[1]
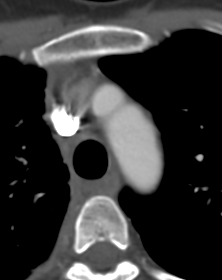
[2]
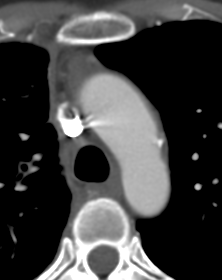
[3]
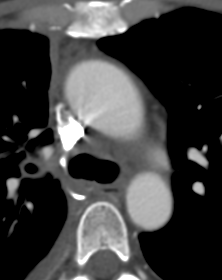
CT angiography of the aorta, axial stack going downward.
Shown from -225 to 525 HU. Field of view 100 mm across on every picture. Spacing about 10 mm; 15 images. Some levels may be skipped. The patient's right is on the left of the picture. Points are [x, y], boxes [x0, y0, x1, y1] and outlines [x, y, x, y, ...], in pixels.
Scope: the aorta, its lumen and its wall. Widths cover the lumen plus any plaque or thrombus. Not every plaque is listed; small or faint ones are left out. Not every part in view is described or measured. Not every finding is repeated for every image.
Image 3. Ascending aorta [65, 61, 141, 135]: unremarkable, about 28 mm wide, cut at a slant. Descending thoracic aorta [127, 173, 169, 227]: normal, about 19 mm wide, cut at a slant.
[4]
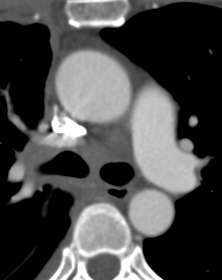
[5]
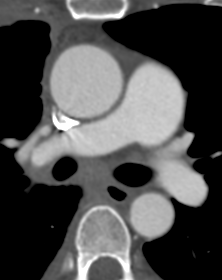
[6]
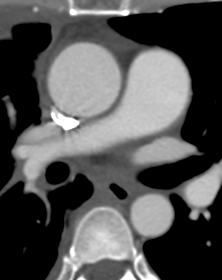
Image 5. Ascending aorta [51, 46, 120, 116]: not aneurysmal, dissected or narrowed, 33 x 32 mm. Descending thoracic aorta [132, 194, 172, 235]: unremarkable, measuring 19 by 18 mm.
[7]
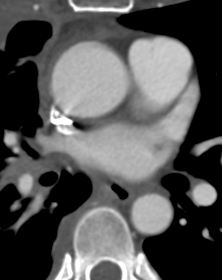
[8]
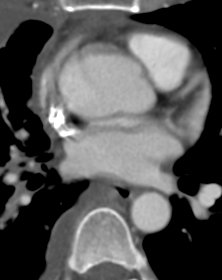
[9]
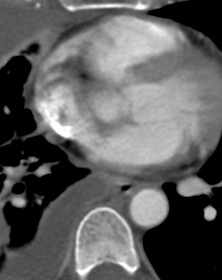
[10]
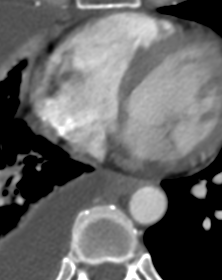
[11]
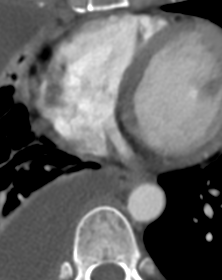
Image 10. Descending thoracic aorta [130, 187, 163, 221]: unremarkable, diameter about 16 mm.
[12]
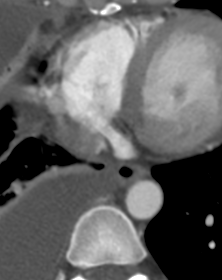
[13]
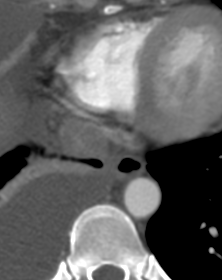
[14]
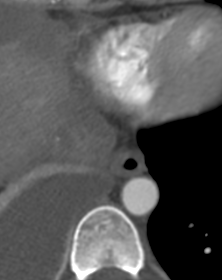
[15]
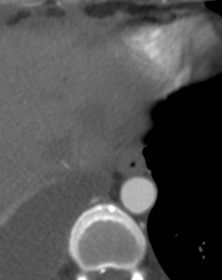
Image 15. Aorta [121, 178, 153, 211]: normal, 15 x 15 mm.
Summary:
No aneurysm, dissection or stenosis on these images.